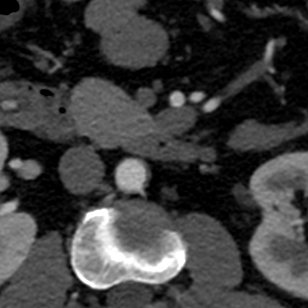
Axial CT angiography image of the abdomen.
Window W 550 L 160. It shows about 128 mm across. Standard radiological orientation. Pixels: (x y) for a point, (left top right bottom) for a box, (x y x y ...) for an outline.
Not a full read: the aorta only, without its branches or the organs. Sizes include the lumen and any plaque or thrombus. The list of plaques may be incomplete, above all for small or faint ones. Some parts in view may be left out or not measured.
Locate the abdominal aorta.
(118 160 144 188).
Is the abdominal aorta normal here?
Unremarkable.
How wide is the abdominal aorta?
About 12 mm across.
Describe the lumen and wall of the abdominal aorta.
Contrast-filled lumen: about 250 HU.